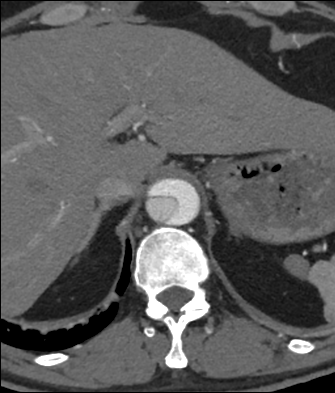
Transverse CT angiogram image through the aorta.
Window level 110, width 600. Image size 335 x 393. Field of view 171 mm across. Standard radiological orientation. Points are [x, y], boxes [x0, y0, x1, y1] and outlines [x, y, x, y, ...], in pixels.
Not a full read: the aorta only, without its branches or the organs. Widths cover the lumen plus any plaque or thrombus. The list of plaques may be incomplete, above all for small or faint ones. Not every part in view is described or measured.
FINDINGS
Aorta [147, 179, 198, 224]: dissection, 27 x 24 mm. True lumen: [163, 207], on the right posterior side. False lumen: [187, 202], along the left wall, near 280 HU.
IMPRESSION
Dissection of the aorta.